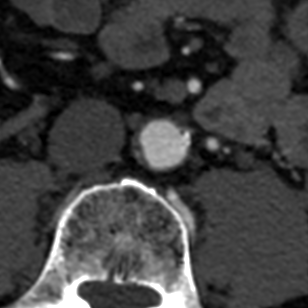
CT angiogram of the abdomen, axial slice.
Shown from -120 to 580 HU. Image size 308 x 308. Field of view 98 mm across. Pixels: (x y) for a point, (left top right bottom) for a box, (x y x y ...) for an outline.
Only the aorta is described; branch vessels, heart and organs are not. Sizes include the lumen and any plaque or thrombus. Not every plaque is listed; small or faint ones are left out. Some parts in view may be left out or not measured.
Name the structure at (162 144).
Contrast-filled lumen of the abdominal aorta.
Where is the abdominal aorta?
Outline (154 120 168 120 190 131 186 155 166 168 141 166 136 161 136 133).
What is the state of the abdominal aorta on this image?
Single lumen, without aneurysm or stenosis.
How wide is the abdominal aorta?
Measuring 19 by 15 mm.
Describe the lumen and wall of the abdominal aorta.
Contrast-filled lumen: outline (154 120 168 120 179 129 186 147 186 155 166 168 154 168 140 144 140 134). Non-calcified plaque or thrombus: (141 159), on the right posterior side, about 70 HU.